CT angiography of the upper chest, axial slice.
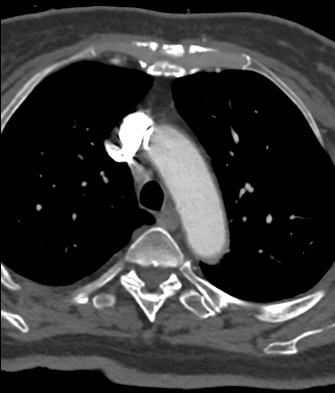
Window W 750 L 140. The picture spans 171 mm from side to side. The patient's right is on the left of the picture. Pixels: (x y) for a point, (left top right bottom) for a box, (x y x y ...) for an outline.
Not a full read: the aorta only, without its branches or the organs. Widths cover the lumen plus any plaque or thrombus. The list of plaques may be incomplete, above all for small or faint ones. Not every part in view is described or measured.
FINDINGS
Aortic arch outline (155 122 160 122 175 130 192 145 205 165 214 186 222 211 224 241 218 252 210 256 194 251 164 177 153 160 141 152 138 135): not aneurysmal, dissected or narrowed, seen along its length, about 22 mm in width.
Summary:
No aneurysm, dissection or stenosis here.